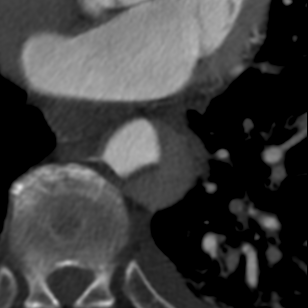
CT angiography of the chest, axial slice.
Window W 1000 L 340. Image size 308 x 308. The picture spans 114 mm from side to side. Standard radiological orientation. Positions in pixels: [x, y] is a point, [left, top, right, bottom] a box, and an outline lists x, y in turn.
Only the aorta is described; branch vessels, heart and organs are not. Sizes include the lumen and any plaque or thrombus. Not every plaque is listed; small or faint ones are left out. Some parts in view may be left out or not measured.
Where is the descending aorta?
[104, 119, 189, 202].
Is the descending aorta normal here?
Dissected segment.
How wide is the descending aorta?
Short axis about 26 mm (oblique cut).
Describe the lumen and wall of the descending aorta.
True lumen: outline [136, 119, 145, 119, 154, 128, 159, 146, 157, 160, 130, 173, 117, 174, 104, 159, 104, 149, 117, 130], on the right anterior side. Non-calcified wall material: outline [157, 134, 170, 135, 185, 148, 189, 156, 189, 180, 174, 198, 166, 202, 145, 202, 126, 187, 123, 175, 159, 160, 161, 147], on the left posterior side.